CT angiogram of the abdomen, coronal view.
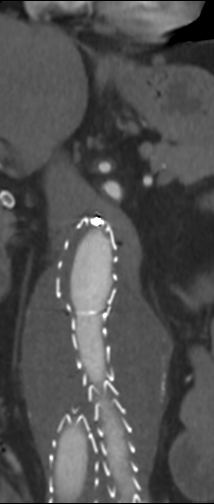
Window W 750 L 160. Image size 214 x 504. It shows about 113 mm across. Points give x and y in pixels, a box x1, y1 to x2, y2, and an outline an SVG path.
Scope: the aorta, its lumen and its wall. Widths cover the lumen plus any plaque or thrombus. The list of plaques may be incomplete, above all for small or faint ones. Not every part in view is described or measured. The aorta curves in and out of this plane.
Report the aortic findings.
Abdominal aorta x1=24 y1=221 x2=168 y2=502: aneurysmal dilatation, greatest width here about 70 mm. Patent lumen: outline M74 420L82 425L84 438L89 440L91 457L83 490L78 496L71 498L65 497L61 490L59 461L61 440Z; outline M95 232L107 238L111 248V286L100 317L107 370L102 383L122 416L119 422L124 424L130 470L135 475L130 502L124 501L113 470L99 389L82 361L78 343L73 268L79 245Z. Non-calcified plaque or thrombus: (x=55, y=376); (x=114, y=262); outline M117 275L160 324L168 343L162 352L164 381L155 391L161 409L147 478L150 499L137 494L129 457L134 449L126 435L131 428L122 421L127 409L122 402L113 405L116 376L107 369L102 320Z. A stent is in place; its struts show as bright spots around the lumen.